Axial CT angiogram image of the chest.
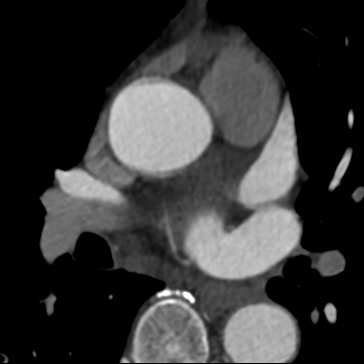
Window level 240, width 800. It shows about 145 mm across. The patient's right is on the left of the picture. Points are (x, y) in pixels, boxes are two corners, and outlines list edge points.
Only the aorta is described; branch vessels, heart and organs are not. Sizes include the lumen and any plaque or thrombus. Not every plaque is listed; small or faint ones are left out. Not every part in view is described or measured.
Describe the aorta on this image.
Proximal ascending aorta (108, 81)-(212, 174): borderline calibre; not dissected or narrowed, diameter about 39 mm. Patent lumen: about 420 HU.
Descending aorta (225, 303)-(294, 362): single lumen, without aneurysm or stenosis, partly outside the picture. Patent lumen: about 380 HU.